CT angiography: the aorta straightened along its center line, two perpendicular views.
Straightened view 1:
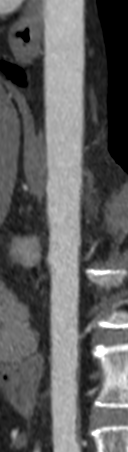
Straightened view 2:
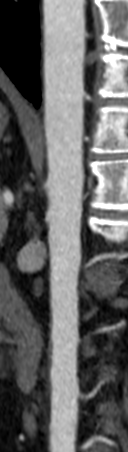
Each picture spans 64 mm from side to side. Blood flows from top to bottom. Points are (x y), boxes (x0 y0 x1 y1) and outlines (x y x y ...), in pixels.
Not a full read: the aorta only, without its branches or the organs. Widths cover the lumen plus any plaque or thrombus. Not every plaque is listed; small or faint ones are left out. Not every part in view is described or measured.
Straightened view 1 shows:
Aorta from the descending thoracic part to the abdominal part outline (46 0 81 0 83 11 82 131 76 218 80 244 76 246 75 258 76 357 73 371 73 431 78 451 55 451 52 381 54 270 49 260 52 225 47 191 50 170 46 126): normal, up to about 18 mm wide on this picture.
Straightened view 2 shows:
Aorta from the descending thoracic part to the abdominal part outline (45 0 83 0 79 253 74 279 76 395 72 451 52 451 54 312 51 308 54 299 53 254 48 247 52 226 48 214 52 202 48 197 50 158 47 152 50 145 45 107): normal, greatest width here about 19 mm.
IMPRESSION
Normal aorta here.